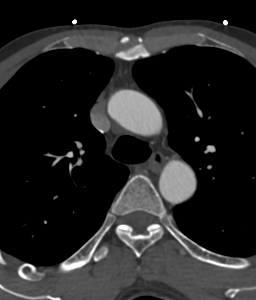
Axial CT angiography image of the chest.
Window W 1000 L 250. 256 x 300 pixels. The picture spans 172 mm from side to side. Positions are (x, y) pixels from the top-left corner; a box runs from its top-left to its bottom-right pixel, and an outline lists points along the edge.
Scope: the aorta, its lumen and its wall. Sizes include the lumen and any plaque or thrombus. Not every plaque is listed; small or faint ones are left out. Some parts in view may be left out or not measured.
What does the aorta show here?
Ascending aorta: outline (119, 90) (133, 90) (139, 92) (153, 102) (161, 116) (161, 128) (157, 133) (150, 135) (135, 133) (123, 127) (110, 116) (107, 110) (108, 101) (110, 97)
- finding: no aneurysm, dissection or stenosis
- size: about 26 mm wide, cut at a slant
Descending aorta: outline (171, 160) (178, 160) (186, 164) (193, 172) (195, 179) (195, 188) (193, 192) (187, 198) (177, 203) (168, 201) (161, 194) (159, 188) (161, 173) (166, 164)
- finding: no aneurysm, dissection or stenosis
- size: 29 x 25 mm
- lumen: about 400 HU